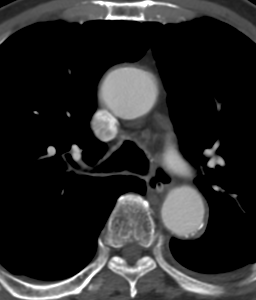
Transverse CT angiogram image through the chest.
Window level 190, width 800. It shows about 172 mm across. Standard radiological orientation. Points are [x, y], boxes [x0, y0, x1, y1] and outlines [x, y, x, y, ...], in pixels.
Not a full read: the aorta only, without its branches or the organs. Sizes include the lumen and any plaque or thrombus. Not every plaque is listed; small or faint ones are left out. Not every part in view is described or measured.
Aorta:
Ascending aorta [100, 67, 157, 118]: slightly wide (borderline), with no dissection or stenosis, about 37 mm across.
Descending thoracic aorta [161, 186, 207, 237]: mild dilatation, about 33 mm across. Calcified plaque: [201, 225], on the left posterior side.
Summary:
Borderline calibre of the ascending aorta. Mild dilatation of the descending thoracic aorta. Atherosclerosis, with aortic wall calcification.